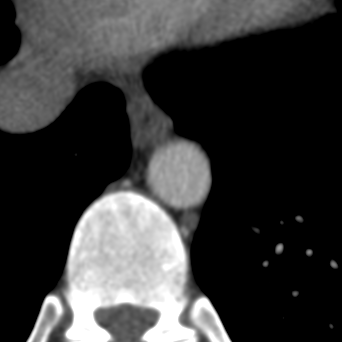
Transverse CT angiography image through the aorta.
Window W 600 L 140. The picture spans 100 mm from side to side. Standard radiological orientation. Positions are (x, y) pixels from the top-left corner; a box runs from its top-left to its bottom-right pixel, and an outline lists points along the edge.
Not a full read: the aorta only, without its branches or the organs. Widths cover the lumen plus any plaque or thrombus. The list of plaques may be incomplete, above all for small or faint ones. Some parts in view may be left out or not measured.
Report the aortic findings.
[{"segment": "aorta", "location": "(149, 143)-(208, 207)", "finding": "unremarkable", "size": "measuring 19 by 17 mm", "lumen": "near 210 HU"}]